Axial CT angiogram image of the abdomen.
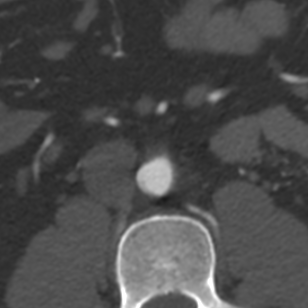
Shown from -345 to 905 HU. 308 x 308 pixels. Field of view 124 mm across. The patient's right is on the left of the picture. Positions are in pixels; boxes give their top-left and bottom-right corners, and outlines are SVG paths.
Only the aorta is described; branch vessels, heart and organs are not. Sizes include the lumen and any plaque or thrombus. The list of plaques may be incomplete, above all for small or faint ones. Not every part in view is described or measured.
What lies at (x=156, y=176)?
Patent lumen of the abdominal aorta.
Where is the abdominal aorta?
x1=137 y1=157 x2=173 y2=194.
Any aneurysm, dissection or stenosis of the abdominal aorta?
Unremarkable.
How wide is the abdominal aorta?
Measuring 16 by 14 mm.
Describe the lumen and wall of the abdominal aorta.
Patent lumen: near 580 HU.